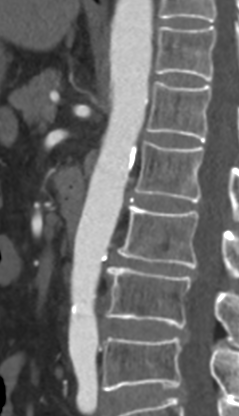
Sagittal CT angiography reformat of the abdominal aorta.
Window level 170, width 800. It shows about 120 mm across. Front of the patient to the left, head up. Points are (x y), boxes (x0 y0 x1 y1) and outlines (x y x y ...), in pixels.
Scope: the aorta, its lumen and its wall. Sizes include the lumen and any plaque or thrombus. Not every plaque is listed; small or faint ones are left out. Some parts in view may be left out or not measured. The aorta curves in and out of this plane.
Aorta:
Aorta from the descending thoracic part to the abdominal part outline (119 0 151 0 148 101 134 143 135 161 128 172 119 214 105 249 108 258 100 265 94 290 93 313 98 345 94 356 96 371 75 371 69 350 74 244 112 112 110 40): no aneurysm, dissection or stenosis, greatest width here about 20 mm. Calcified plaque: (74 309); (104 258); (132 157).
IMPRESSION
No aneurysm, dissection or stenosis here. Atherosclerosis, with calcified plaque.